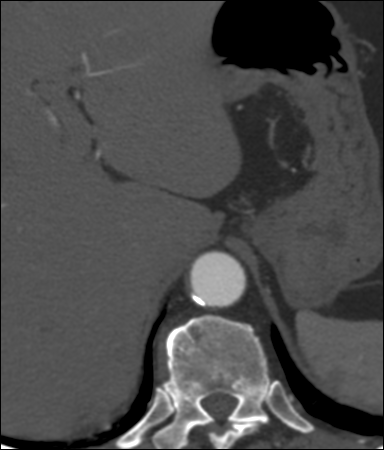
Axial CT angiogram image of the aorta.
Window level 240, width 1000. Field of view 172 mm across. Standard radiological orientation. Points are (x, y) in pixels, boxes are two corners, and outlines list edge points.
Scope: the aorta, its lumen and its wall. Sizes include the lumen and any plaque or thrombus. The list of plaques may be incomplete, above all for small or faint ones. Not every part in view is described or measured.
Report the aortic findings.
Aorta: (191, 252)-(245, 306)
- finding: not aneurysmal, dissected or narrowed
- size: 26 x 25 mm
- patent lumen: about 420 HU
- calcified plaque: (198, 300), along the right posterior wall